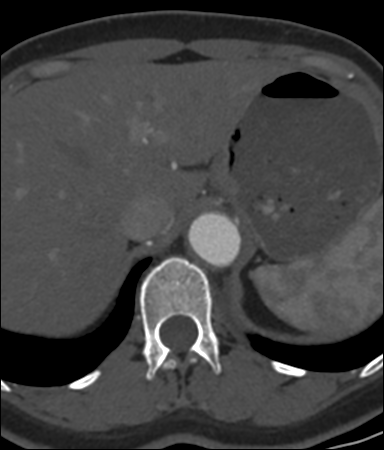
Axial CT angiography image of the aorta.
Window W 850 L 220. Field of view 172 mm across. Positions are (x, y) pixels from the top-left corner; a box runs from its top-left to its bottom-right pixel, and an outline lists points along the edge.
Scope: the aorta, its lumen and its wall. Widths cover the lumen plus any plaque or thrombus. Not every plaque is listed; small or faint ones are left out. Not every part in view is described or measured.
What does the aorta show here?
Aorta outline (202, 215) (224, 216) (236, 227) (239, 248) (228, 263) (214, 264) (194, 250) (189, 240) (189, 231) (192, 224): not aneurysmal, dissected or narrowed, 24 x 21 mm.